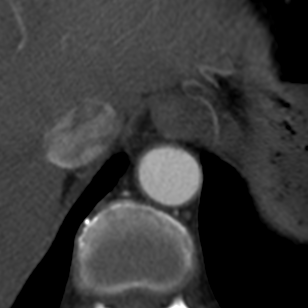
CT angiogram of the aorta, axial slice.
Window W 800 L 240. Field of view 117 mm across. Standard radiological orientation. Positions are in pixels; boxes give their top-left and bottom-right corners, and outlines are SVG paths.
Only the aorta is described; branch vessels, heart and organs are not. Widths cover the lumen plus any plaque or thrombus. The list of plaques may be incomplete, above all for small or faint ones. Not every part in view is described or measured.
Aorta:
Aorta x1=140 y1=148 x2=197 y2=203: unremarkable, 23 x 21 mm.
Impression:
Normal aorta here.